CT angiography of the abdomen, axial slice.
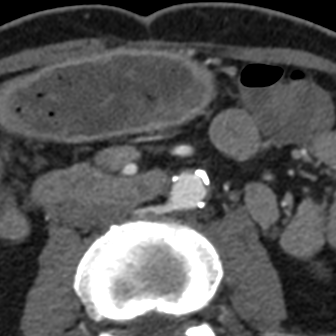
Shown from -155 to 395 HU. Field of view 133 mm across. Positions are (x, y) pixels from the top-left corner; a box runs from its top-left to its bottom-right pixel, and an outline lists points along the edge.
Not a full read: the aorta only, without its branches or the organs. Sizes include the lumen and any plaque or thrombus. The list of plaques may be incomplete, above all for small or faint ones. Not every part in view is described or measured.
Aorta:
Abdominal aorta outline (181, 170) (200, 170) (209, 175) (211, 195) (202, 208) (181, 206) (171, 199) (174, 182): single lumen, without aneurysm or stenosis, 17 x 15 mm. Patent lumen: (188, 191), about 260 HU. Calcified plaque: (202, 174), on the left anterior side.
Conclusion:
No aneurysm, dissection or stenosis here. Atherosclerosis, with calcified plaque.